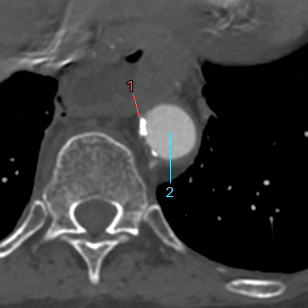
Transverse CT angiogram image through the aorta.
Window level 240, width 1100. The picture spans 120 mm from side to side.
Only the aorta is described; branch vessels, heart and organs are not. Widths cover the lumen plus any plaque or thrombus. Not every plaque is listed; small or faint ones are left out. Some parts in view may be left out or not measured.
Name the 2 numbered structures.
1. Calcified plaque in the aorta.
2. Patent lumen of the aorta.
No aneurysm, dissection or stenosis here. Atherosclerosis, with calcified plaque.